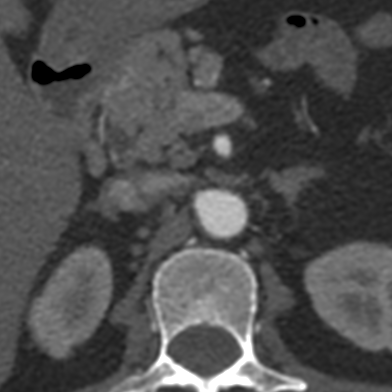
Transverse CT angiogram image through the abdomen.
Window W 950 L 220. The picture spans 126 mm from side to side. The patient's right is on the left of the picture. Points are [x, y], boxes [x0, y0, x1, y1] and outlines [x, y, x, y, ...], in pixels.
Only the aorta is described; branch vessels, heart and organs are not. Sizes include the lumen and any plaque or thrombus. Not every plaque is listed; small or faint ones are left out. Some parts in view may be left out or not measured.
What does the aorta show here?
Abdominal aorta outline [199, 190, 228, 190, 237, 194, 247, 209, 245, 226, 230, 237, 212, 237, 198, 221, 194, 209, 194, 195]: unremarkable, measuring 19 by 15 mm. Lumen: about 430 HU.